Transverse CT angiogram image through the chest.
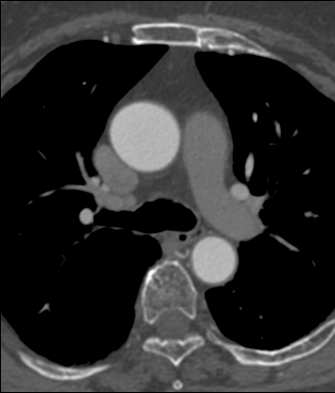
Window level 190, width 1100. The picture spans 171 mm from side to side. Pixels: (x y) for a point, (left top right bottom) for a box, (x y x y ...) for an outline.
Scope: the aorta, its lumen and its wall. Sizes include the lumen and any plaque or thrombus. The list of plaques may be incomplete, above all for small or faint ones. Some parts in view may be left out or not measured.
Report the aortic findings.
Ascending aorta (111 103 178 169): borderline in width, below aneurysm size; no dissection or stenosis, measuring 36 by 33 mm.
Descending aorta (193 237 233 282): no aneurysm, dissection or stenosis, measuring 23 by 21 mm.